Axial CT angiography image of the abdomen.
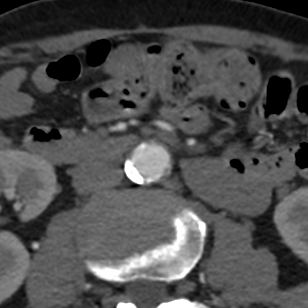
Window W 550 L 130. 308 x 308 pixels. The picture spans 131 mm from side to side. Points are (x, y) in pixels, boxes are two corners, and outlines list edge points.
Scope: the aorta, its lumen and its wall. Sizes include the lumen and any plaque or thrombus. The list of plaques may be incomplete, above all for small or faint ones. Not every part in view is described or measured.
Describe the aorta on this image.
[{"segment": "abdominal aorta", "location": "(126, 144)-(170, 182)", "finding": "no aneurysm, dissection or stenosis", "size": "19 x 16 mm", "contrast-filled lumen": "outline (147, 144) (157, 145) (163, 150) (163, 168) (155, 179) (144, 176) (134, 161) (134, 154), about 240 HU", "calcified plaque": "(138, 179), on the right posterior side"}]